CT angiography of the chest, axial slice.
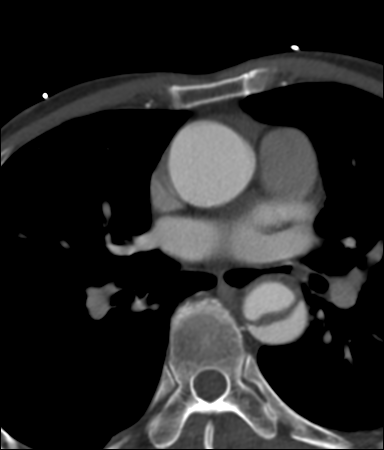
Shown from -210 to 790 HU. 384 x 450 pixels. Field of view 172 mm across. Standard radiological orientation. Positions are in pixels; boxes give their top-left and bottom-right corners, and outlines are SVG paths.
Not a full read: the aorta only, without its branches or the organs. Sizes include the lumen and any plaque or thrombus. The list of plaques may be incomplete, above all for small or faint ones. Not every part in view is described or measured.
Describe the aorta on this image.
Ascending aorta x1=168 y1=122 x2=254 y2=206: borderline calibre; not dissected or narrowed, diameter about 39 mm.
Descending aorta x1=243 y1=281 x2=306 y2=342: dissection, about 28 mm across. True lumen: outline M265 281L283 284L294 294V301L281 311L266 312L257 320H249L243 314L245 297Z, along the right anterior wall. False lumen: (x=284, y=330), along the left posterior wall, near 430 HU.
The ascending aorta is spared here and on the rest of the scan: Stanford type B.